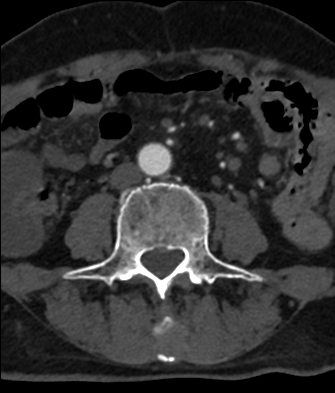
CT angiogram of the abdomen, axial slice.
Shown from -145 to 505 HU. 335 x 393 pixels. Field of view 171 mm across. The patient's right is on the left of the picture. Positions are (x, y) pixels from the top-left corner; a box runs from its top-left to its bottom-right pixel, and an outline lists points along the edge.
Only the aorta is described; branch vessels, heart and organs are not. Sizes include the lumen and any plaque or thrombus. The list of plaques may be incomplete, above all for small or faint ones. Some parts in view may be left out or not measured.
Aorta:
Abdominal aorta (139, 144)-(169, 175): not aneurysmal, dissected or narrowed, 16 x 16 mm. Contrast-filled lumen: about 320 HU.
IMPRESSION
No aneurysm, dissection or stenosis here.